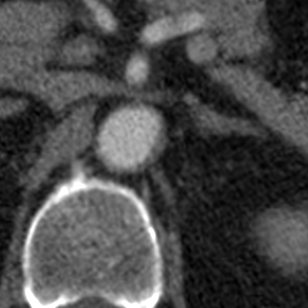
Axial CT angiography image of the aorta.
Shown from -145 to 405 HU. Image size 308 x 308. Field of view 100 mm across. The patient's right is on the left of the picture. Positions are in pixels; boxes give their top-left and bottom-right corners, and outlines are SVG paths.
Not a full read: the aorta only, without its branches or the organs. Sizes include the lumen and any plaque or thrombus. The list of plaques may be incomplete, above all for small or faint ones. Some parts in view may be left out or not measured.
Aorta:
Aorta outline M122 110H146L156 120V135L148 151L135 164L127 166L112 164L100 148V132L110 118Z: no aneurysm, dissection or stenosis, short axis about 16 mm (oblique cut).
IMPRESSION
No aneurysm, dissection or stenosis here.